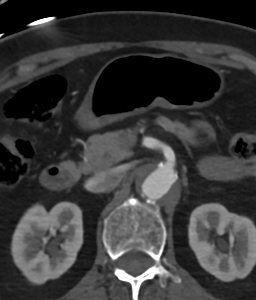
CT angiogram of the aorta, axial slice.
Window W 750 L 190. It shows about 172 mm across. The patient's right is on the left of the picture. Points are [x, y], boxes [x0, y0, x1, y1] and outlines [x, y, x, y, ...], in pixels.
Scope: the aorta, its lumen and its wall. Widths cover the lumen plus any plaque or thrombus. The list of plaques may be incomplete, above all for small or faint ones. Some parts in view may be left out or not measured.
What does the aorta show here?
Aorta: [136, 163, 179, 204]
- finding: non-enhancing thickening of the wall
- size: about 29 mm across
- contrast-filled lumen: outline [165, 163, 173, 169, 171, 176, 174, 181, 166, 192, 153, 201, 143, 193, 142, 185, 151, 173, 158, 168, 160, 169], 50% of the cross-section
- wall thickening: [142, 173], along the right anterior wall; [174, 188], along the left posterior wall